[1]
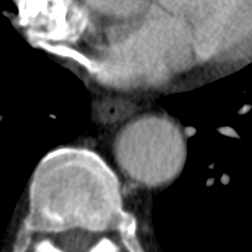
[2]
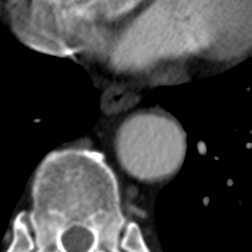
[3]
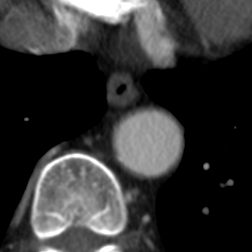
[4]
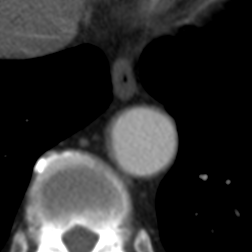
Axial CT angiogram series of the aorta from top to bottom.
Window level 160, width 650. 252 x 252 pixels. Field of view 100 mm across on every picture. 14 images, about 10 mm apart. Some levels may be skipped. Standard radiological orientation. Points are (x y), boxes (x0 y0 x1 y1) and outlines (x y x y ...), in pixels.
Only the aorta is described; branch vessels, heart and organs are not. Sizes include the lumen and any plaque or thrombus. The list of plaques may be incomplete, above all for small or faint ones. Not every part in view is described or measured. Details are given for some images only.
Image 1. Descending aorta (118 118 182 182): single lumen, without aneurysm or stenosis, about 26 mm across.
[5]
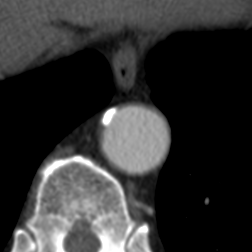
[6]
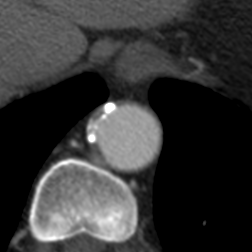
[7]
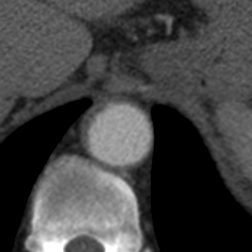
Image 6. Aorta (87 102 159 169): not aneurysmal, dissected or narrowed, 30 x 26 mm. Patent lumen: (130 139). Non-calcified wall material: (95 149), on the right posterior side. Calcified plaque: (109 106), on the right anterior side.
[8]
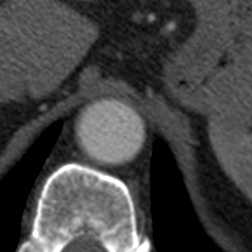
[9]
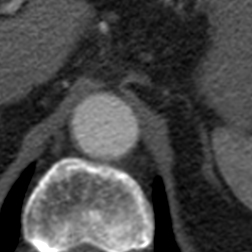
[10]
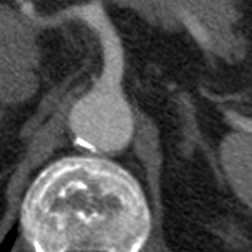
Image 8. Aorta (79 102 142 162): not aneurysmal, dissected or narrowed, measuring 26 by 24 mm.
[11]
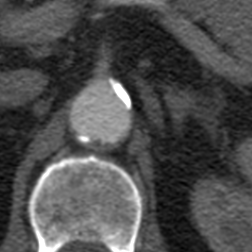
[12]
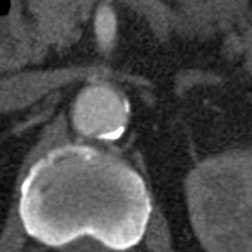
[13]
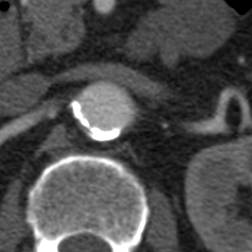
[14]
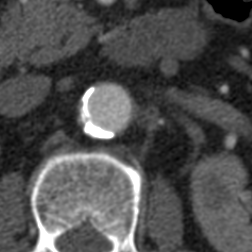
Image 12. Aorta (74 85 128 140): no aneurysm, dissection or stenosis, about 22 mm across. Calcified plaque: (112 135), on the left posterior side.
Conclusion:
Mild dilatation of the aorta, seen on image 11. No dissection or stenosis on these images. Atherosclerosis, with calcified plaque and non-calcified plaque or thrombus.